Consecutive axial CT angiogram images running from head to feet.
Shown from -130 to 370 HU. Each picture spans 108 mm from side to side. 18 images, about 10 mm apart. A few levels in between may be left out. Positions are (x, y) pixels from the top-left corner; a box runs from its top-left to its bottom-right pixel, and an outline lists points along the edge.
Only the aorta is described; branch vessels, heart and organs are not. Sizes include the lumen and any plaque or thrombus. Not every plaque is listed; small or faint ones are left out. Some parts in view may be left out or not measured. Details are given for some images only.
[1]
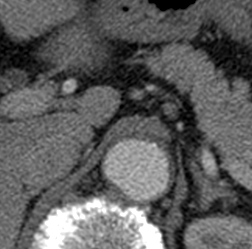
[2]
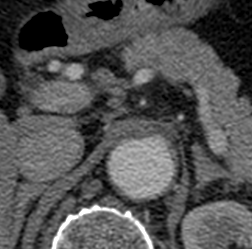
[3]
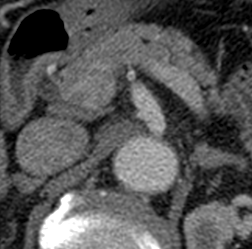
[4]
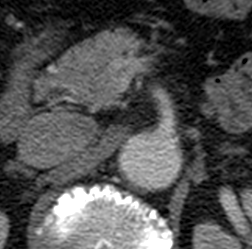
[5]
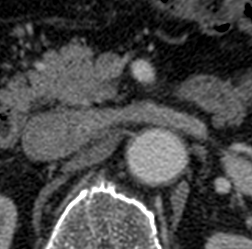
Image 5. Aorta outline (153, 129) (169, 131) (186, 151) (184, 167) (174, 177) (159, 183) (142, 180) (131, 170) (128, 163) (128, 148) (132, 140): no aneurysm, dissection or stenosis, about 24 mm across.
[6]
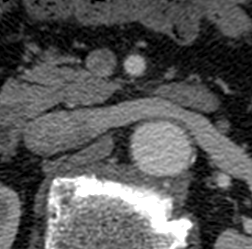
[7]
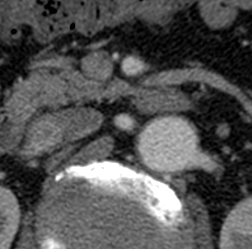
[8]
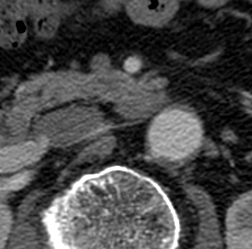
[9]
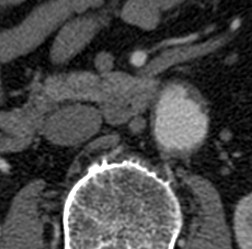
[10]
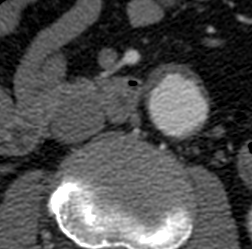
Image 10. Abdominal aorta outline (168, 65) (189, 68) (200, 79) (203, 87) (206, 117) (184, 136) (165, 133) (149, 117) (146, 87) (153, 74): mildly dilated, short axis about 26 mm (oblique cut). Lumen: (176, 105). Non-calcified wall material: (159, 75), along the anterior wall.
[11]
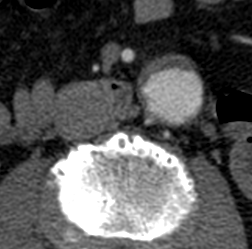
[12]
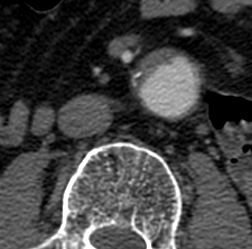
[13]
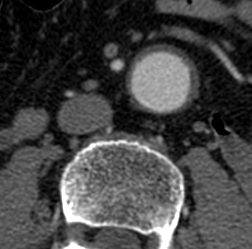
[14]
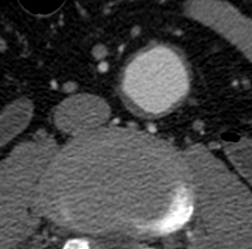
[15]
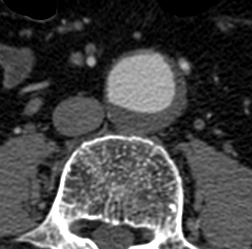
Image 15. Abdominal aorta outline (142, 51) (166, 56) (180, 70) (184, 84) (183, 101) (178, 116) (164, 130) (150, 134) (126, 130) (110, 112) (107, 101) (107, 78) (110, 72) (121, 59): aneurysm, 36 x 34 mm. Lumen: (142, 83), on the right anterior side. Non-calcified wall material: (143, 123), on the posterior side.
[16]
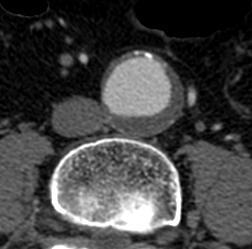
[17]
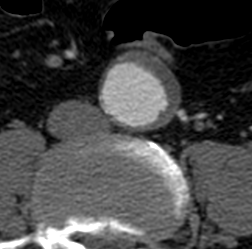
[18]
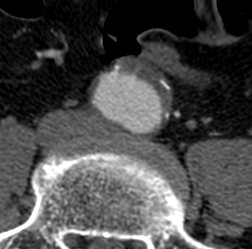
Image 17. Abdominal aorta outline (129, 51) (142, 51) (156, 57) (172, 72) (177, 81) (178, 98) (172, 112) (165, 119) (148, 127) (131, 127) (112, 120) (101, 106) (101, 90) (107, 67) (116, 57): aneurysmal dilatation, 34 x 33 mm. Lumen: (132, 92). Non-calcified wall material: (160, 72), on the left anterior side.
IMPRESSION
Aneurysm of the abdominal aorta, seen from images 15 to 18, widest on image 16 (short axis about 34 mm). Non-calcified plaque or thrombus.